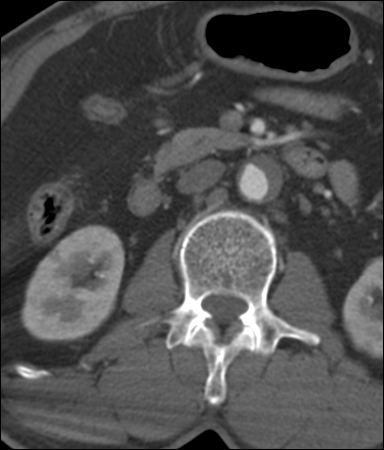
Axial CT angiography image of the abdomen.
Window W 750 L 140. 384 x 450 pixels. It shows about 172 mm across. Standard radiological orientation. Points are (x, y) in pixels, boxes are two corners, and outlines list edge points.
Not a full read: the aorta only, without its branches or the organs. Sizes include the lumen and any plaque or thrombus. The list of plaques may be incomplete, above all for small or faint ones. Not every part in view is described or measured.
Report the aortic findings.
[{"segment": "abdominal aorta", "location": "(237, 155)-(282, 203)", "finding": "non-enhancing wall thickening beside a narrowed lumen", "size": "about 21 mm across", "patent lumen": "outline (248, 165) (260, 170) (266, 179) (266, 192) (260, 198) (248, 197) (240, 186), on the right posterior side, taking 40% of the vessel's area, about 290 HU", "wall thickening": "outline (259, 155) (272, 156) (282, 174) (278, 194) (266, 203) (259, 203) (267, 192) (266, 176) (255, 165) (246, 164) (248, 159), on the left anterior side, near 50 HU"}]